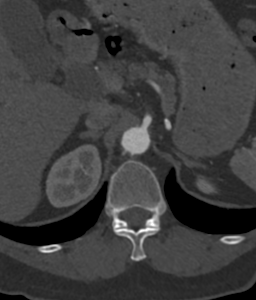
Transverse CT angiography image through the aorta.
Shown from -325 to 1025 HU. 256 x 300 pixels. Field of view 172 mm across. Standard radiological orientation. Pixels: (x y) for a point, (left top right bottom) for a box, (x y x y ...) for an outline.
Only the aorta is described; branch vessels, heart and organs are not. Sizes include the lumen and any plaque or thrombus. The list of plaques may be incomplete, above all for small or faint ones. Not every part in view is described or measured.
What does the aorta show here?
Aorta outline (137 123 142 123 147 127 149 144 143 152 136 156 129 156 122 145 122 137 128 129): not aneurysmal, dissected or narrowed, short axis about 18 mm (oblique cut).